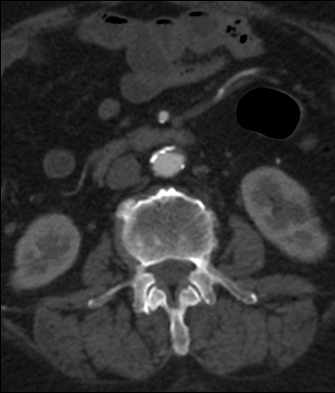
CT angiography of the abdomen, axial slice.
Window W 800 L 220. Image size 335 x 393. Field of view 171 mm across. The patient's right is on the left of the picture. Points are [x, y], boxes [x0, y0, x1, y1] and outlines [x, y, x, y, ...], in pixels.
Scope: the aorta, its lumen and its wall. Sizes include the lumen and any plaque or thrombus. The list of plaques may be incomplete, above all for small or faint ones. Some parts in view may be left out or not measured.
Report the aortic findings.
Abdominal aorta [152, 147, 185, 176]: no aneurysm, dissection or stenosis, measuring 18 by 15 mm. Contrast-filled lumen: outline [165, 153, 182, 156, 182, 164, 177, 168, 178, 171, 168, 176, 158, 173, 153, 168, 160, 156], about 300 HU. Non-calcified wall material: [181, 152], on the left anterior side. Calcified plaque: [154, 157], along the right anterior wall; [182, 166], on the left posterior side.